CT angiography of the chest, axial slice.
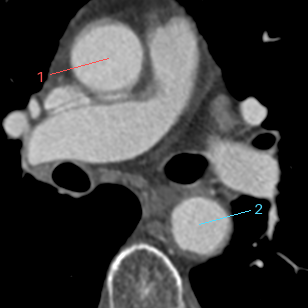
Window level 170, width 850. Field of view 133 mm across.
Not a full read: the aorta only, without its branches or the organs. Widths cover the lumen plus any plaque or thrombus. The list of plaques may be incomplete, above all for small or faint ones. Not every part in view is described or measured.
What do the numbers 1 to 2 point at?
1. Contrast-filled lumen of the ascending aorta.
2. Contrast-filled lumen of the descending thoracic aorta.
No aneurysm, dissection or stenosis here. Atherosclerosis, with non-calcified plaque or thrombus.